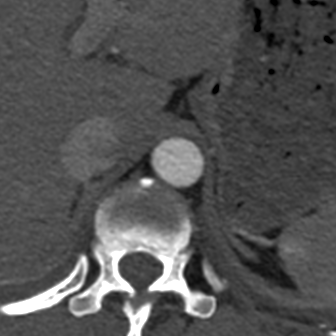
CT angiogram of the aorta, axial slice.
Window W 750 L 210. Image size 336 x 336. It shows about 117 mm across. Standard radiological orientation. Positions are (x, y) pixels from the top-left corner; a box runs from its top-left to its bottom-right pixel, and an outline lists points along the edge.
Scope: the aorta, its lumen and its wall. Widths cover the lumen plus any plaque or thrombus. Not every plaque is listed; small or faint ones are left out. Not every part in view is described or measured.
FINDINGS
Aorta (151, 137)-(200, 186): single lumen, without aneurysm or stenosis, 18 x 16 mm.
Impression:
No aneurysm, dissection or stenosis here.